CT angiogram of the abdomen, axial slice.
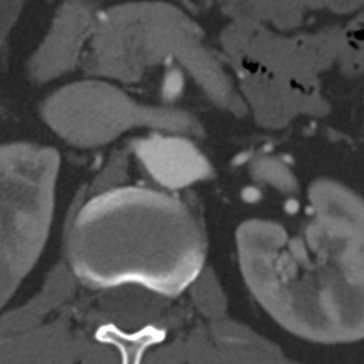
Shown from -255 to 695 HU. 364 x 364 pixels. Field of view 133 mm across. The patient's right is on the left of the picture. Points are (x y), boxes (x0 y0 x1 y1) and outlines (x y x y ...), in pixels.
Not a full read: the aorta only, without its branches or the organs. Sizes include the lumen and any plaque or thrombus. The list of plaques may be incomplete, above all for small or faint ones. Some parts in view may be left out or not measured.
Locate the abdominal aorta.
(144 136 198 186).
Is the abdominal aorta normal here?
Single lumen, without aneurysm or stenosis.
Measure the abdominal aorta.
Measuring 21 by 18 mm.
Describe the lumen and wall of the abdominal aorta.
Patent lumen: near 360 HU.